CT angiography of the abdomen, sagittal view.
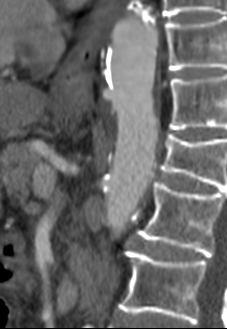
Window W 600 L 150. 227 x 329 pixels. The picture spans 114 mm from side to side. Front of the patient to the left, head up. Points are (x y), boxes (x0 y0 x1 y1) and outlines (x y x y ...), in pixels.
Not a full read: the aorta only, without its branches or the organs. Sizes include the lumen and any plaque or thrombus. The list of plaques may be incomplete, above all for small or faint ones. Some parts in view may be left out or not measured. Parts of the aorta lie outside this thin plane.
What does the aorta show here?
Aorta from the descending thoracic part to the abdominal part outline (130 2 153 7 153 28 159 41 159 150 145 206 124 228 109 229 99 218 106 208 102 206 101 179 110 151 99 62 110 32 118 22 130 18 125 16): wider than usual in the abdominal part, greatest width here about 28 mm. Lumen: (134 84). Non-calcified plaque or thrombus: (112 125); (141 201); (154 90). Wall calcification: (107 177); (108 77); (134 217); (146 18).